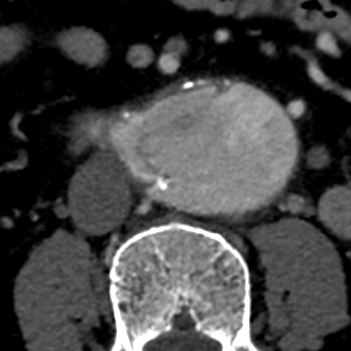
Axial CT angiogram image of the abdomen.
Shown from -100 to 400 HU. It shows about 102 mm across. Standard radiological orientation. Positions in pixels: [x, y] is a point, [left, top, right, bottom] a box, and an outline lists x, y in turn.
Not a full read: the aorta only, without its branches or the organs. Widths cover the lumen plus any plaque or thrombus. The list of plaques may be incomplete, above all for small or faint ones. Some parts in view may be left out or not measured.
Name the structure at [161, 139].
True lumen of the abdominal aorta.
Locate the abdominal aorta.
[108, 82, 295, 212].
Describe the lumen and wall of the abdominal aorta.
True lumen: outline [206, 86, 215, 87, 215, 104, 192, 112, 182, 109, 165, 128, 178, 140, 167, 149, 162, 182, 139, 178, 142, 166, 160, 172, 149, 163, 154, 153, 144, 150, 154, 105], on the right anterior side. False lumen: outline [124, 112, 149, 114, 144, 121, 146, 131, 135, 142, 134, 154, 139, 156, 135, 172, 120, 157, 124, 152, 115, 148, 110, 138, 110, 129, 116, 123, 128, 122], on the right side; outline [230, 84, 260, 91, 291, 122, 295, 157, 284, 182, 253, 208, 231, 212, 188, 210, 154, 198, 170, 184, 168, 149, 197, 122, 209, 124, 216, 94, 229, 91], on the left side. Wall calcification: [163, 186], on the right posterior side; [188, 85], on the anterior side.
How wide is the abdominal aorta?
Short axis about 38 mm (oblique cut).
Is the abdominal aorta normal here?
Dissection.